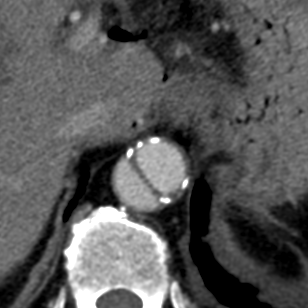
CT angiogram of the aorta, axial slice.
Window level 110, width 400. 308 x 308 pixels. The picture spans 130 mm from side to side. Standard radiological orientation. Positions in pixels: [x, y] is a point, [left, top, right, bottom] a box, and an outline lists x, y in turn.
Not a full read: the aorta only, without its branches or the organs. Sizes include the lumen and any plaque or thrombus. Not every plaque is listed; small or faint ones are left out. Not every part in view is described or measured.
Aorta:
Aorta outline [144, 138, 158, 138, 173, 146, 184, 162, 185, 185, 174, 189, 166, 204, 159, 204, 154, 208, 128, 205, 115, 186, 116, 169, 123, 159, 124, 151]: dissection, with two lumens, diameter about 30 mm. True lumen: [132, 189], along the right posterior wall. False lumen: outline [160, 141, 174, 147, 184, 162, 184, 176, 177, 188, 168, 192, 162, 192, 148, 182, 136, 159, 137, 149, 142, 143, 155, 144], on the left anterior side, about 180 HU. Calcified plaque: [130, 152], on the right anterior side; [140, 144], on the anterior side; [155, 140], along the anterior wall; [166, 200], along the left posterior wall; [185, 183], along the left wall.
IMPRESSION
Dissection of the aorta. Calcified plaque.